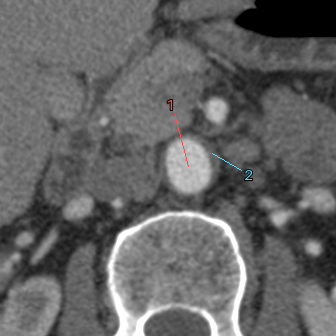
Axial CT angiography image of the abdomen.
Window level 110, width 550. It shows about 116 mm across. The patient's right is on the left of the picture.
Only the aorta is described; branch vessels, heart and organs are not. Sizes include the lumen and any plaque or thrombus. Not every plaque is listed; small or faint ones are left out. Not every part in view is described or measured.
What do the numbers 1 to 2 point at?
1. Patent lumen of the abdominal aorta.
2. Non-calcified plaque or thrombus in the abdominal aorta.
No aneurysm, dissection or stenosis here. Atherosclerosis, with non-calcified plaque or thrombus.